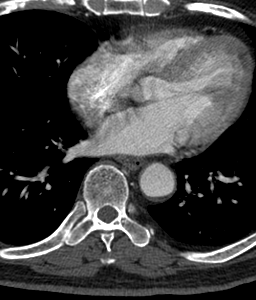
Transverse CT angiography image through the chest.
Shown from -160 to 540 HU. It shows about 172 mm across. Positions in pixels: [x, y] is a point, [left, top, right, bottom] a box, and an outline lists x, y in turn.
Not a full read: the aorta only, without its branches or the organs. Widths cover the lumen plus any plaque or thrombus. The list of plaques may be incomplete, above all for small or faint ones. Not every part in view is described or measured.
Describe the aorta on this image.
Descending aorta outline [153, 163, 161, 163, 168, 166, 173, 171, 176, 178, 176, 186, 173, 193, 168, 198, 161, 201, 153, 201, 146, 198, 141, 193, 138, 186, 138, 178, 141, 171, 146, 166]: not aneurysmal, dissected or narrowed, measuring 26 by 26 mm. Contrast-filled lumen: outline [153, 164, 162, 165, 166, 168, 170, 172, 173, 180, 171, 191, 158, 197, 146, 194, 141, 187, 142, 175, 147, 168], near 300 HU. Non-calcified wall material: [154, 199], along the posterior wall.